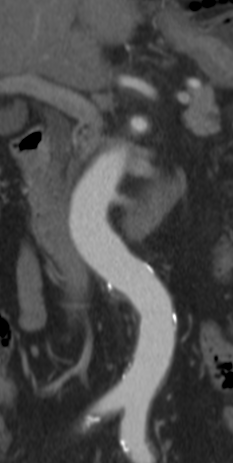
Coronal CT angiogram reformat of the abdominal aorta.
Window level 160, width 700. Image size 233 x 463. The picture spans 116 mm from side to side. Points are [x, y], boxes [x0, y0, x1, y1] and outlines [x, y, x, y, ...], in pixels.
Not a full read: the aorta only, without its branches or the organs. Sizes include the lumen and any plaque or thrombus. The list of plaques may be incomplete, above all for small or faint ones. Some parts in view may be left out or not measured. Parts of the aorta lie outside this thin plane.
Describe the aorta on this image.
Abdominal aorta outline [111, 151, 125, 152, 107, 203, 111, 224, 127, 247, 147, 261, 178, 317, 170, 370, 144, 414, 104, 397, 123, 380, 138, 347, 138, 313, 127, 296, 108, 296, 104, 281, 76, 254, 68, 230, 75, 183]: no aneurysm, dissection or stenosis, up to about 22 mm wide on this picture. Non-calcified plaque or thrombus: outline [112, 287, 121, 291, 123, 295, 109, 296, 108, 291], near 60 HU. Wall calcification: [109, 285]; [149, 268]; [174, 317].